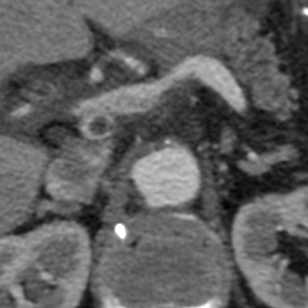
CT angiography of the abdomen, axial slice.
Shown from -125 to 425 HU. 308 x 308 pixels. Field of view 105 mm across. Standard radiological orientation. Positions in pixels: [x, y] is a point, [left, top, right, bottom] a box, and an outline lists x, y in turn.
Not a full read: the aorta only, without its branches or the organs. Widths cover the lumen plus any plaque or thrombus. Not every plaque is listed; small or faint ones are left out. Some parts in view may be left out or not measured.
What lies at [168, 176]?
Lumen of the abdominal aorta.
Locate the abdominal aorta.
[134, 145, 198, 205].
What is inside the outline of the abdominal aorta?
Lumen: near 250 HU.
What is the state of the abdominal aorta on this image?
Single lumen, without aneurysm or stenosis.
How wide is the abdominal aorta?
About 21 mm across.